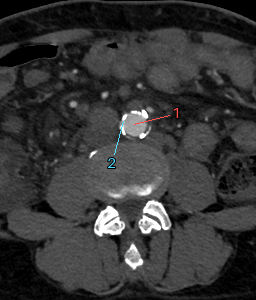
CT angiogram of the abdomen, axial slice.
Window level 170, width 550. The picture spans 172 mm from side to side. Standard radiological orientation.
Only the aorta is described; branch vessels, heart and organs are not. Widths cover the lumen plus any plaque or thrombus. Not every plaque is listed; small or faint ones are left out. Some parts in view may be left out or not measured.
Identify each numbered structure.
1. Contrast-filled lumen of the abdominal aorta.
2. Wall calcification in the abdominal aorta.
No aneurysm, dissection or stenosis here. Atherosclerosis, with calcified plaque.